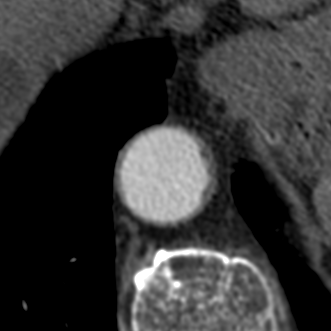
Transverse CT angiogram image through the aorta.
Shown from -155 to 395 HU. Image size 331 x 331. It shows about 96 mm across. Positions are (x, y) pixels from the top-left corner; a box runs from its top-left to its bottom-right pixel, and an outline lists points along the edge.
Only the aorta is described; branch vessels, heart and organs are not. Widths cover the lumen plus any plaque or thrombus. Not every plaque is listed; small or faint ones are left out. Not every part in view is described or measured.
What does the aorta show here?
[{"segment": "aorta", "location": "(122, 129)-(206, 220)", "finding": "no aneurysm, dissection or stenosis", "size": "about 26 mm across"}]